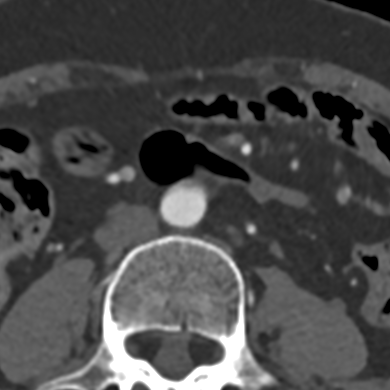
Transverse CT angiography image through the abdomen.
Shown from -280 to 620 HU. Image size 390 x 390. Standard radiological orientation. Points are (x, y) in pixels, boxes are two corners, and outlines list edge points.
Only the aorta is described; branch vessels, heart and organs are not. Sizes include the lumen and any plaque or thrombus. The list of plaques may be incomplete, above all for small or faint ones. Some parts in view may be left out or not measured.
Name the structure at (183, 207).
Lumen of the abdominal aorta.
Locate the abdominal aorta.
Outline (180, 188) (202, 193) (202, 214) (192, 224) (174, 224) (161, 211) (164, 200).
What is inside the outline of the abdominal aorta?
Lumen: near 410 HU.
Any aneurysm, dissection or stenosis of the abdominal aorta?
Not aneurysmal, dissected or narrowed.